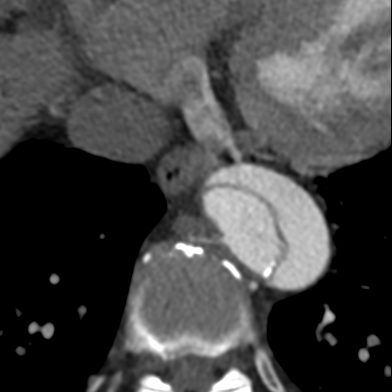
CT angiography of the chest, axial slice.
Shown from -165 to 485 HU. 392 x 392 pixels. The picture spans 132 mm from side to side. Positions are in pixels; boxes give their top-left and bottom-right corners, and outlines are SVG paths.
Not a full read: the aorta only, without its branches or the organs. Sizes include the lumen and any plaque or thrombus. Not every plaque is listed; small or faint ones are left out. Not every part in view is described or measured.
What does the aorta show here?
Descending thoracic aorta: x1=205 y1=164 x2=327 y2=288
- finding: dissected, with a true and a false lumen
- size: short axis about 31 mm (oblique cut)
- true lumen: (x=249, y=230), along the right wall, near 310 HU
- false lumen: outline M240 164L270 170L286 178L318 209L326 227L327 256L322 269L303 286L281 288L274 284L281 262L287 258L289 244L273 204L242 183L209 182L222 168L228 170Z, on the left side, near 310 HU
- wall calcification: (x=267, y=272), on the posterior side